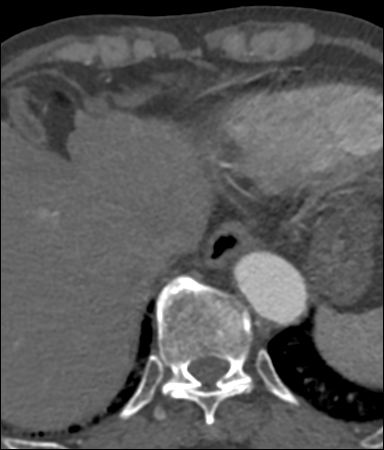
CT angiogram of the aorta, axial slice.
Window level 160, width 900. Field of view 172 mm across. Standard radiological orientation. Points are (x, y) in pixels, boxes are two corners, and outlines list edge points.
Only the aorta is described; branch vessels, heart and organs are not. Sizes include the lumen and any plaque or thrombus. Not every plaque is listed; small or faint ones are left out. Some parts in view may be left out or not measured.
Findings:
Aorta (236, 252)-(305, 323): no aneurysm, dissection or stenosis, short axis about 26 mm (oblique cut). Contrast-filled lumen: about 340 HU.
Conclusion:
No aneurysm, dissection or stenosis here.